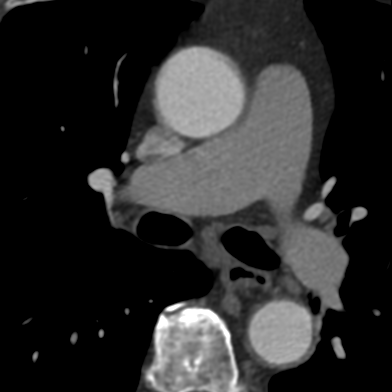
Transverse CT angiogram image through the chest.
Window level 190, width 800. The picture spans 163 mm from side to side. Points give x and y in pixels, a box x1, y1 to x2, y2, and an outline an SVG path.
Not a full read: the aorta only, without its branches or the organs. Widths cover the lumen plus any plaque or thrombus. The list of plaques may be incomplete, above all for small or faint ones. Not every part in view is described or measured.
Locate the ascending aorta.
x1=158 y1=49 x2=242 y2=136.
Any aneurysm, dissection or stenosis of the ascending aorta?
Borderline in width, below aneurysm size; no dissection or stenosis.
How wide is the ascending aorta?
37 x 35 mm.
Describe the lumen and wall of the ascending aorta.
Lumen: about 320 HU.
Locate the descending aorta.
x1=250 y1=302 x2=310 y2=362.
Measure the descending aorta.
Measuring 27 by 25 mm.
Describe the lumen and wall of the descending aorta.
Lumen: about 290 HU.
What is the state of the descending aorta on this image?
No aneurysm, dissection or stenosis.